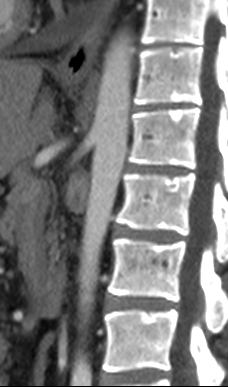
CT angiography of the abdomen, sagittal view.
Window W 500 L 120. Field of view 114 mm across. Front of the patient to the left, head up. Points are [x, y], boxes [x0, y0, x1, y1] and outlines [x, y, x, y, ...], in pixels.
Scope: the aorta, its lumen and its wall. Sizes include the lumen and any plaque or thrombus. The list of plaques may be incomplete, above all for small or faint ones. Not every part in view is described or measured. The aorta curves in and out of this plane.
Findings:
Aorta from the diaphragm to the abdominal part outline [119, 42, 127, 42, 132, 48, 126, 55, 129, 60, 129, 103, 125, 155, 110, 215, 100, 238, 95, 281, 82, 286, 84, 235, 96, 151, 96, 147, 90, 145, 88, 135, 96, 121, 107, 59]: unremarkable, up to about 17 mm wide on this picture.
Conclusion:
Normal aorta here.